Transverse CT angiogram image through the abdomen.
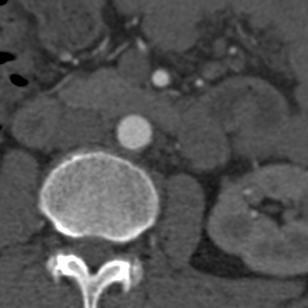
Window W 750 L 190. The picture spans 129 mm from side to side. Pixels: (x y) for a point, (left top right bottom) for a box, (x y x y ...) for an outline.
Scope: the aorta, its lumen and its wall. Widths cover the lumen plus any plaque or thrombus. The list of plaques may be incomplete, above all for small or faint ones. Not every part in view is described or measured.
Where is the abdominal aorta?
(117 116 150 149).
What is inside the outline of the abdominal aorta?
Lumen: near 310 HU.
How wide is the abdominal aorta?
About 14 mm across.
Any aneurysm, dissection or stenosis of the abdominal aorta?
Not aneurysmal, dissected or narrowed.